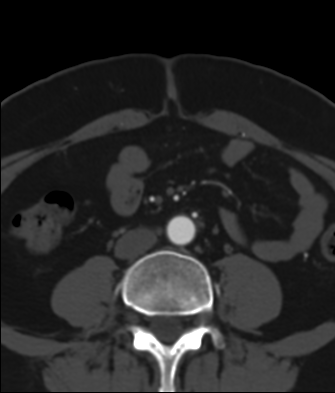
Axial CT angiogram image of the abdomen.
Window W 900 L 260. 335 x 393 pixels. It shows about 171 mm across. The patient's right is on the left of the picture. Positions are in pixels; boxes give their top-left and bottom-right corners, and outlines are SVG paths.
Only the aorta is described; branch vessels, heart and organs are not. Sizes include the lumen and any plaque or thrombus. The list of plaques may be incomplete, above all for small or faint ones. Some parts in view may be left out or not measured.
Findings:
Abdominal aorta outline M177 216L187 217L194 225L192 238L184 244L175 243L168 235V225Z: single lumen, without aneurysm or stenosis, 15 x 14 mm. Contrast-filled lumen: near 460 HU.
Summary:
No aneurysm, dissection or stenosis here.